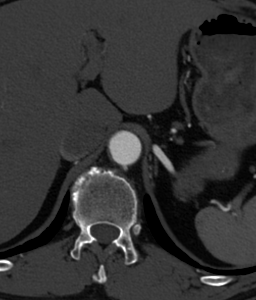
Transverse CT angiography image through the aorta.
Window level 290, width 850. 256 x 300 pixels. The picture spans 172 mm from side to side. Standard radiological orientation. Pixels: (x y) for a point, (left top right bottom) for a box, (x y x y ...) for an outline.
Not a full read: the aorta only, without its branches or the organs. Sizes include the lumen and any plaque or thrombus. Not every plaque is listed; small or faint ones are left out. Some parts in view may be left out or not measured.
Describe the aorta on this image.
Aorta: (110 131 140 164)
- finding: not aneurysmal, dissected or narrowed
- size: 23 x 21 mm
- contrast-filled lumen: about 420 HU